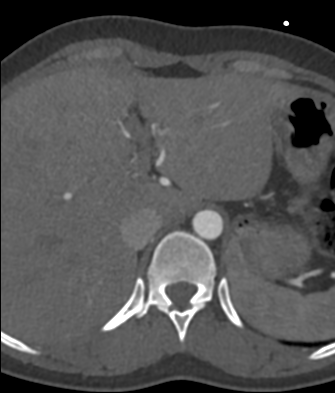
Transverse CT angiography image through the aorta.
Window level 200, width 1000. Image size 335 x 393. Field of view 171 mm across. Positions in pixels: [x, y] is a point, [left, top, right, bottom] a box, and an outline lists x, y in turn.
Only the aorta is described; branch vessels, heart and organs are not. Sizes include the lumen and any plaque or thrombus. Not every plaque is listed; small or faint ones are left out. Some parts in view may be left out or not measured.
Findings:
Aorta outline [200, 211, 212, 211, 220, 217, 222, 228, 218, 235, 204, 237, 195, 231, 194, 217]: normal, about 15 mm across.
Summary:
Normal aorta here.